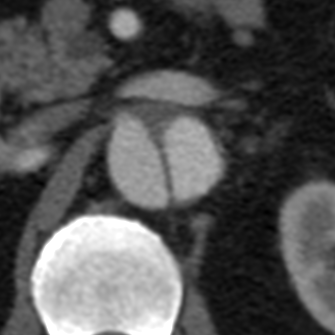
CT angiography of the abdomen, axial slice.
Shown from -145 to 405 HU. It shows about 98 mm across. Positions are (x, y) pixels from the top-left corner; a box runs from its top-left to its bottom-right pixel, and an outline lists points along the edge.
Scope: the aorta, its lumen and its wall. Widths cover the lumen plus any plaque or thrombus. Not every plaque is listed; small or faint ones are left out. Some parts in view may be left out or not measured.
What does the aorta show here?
Abdominal aorta (109, 111)-(216, 207): dissection, with two lumens, measuring 32 by 28 mm. True lumen: outline (175, 120) (203, 130) (216, 150) (212, 183) (202, 193) (181, 200) (173, 194) (171, 166) (165, 151) (165, 132), on the left side, near 210 HU. False lumen: outline (127, 117) (147, 130) (147, 137) (159, 153) (164, 186) (169, 193) (161, 207) (133, 202) (114, 181) (109, 144) (114, 130), on the right side, near 190 HU. Non-calcified plaque or thrombus: outline (149, 111) (177, 115) (164, 130) (169, 166) (166, 173) (162, 172) (160, 153) (138, 117), on the anterior side, near 50 HU.